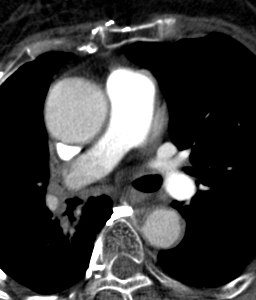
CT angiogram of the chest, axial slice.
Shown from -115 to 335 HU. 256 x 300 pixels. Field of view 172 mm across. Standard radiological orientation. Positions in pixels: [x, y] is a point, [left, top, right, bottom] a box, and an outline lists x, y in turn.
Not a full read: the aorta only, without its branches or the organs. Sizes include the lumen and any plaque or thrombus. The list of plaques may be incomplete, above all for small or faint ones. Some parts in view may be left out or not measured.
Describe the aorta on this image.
Ascending aorta: outline [63, 79, 82, 79, 95, 85, 106, 93, 107, 115, 98, 132, 87, 142, 67, 143, 55, 138, 48, 129, 46, 121, 47, 99, 50, 89]
- finding: wider than usual
- size: about 43 mm across
Descending aorta: outline [160, 205, 168, 205, 177, 209, 183, 216, 185, 222, 185, 230, 181, 239, 174, 245, 168, 247, 160, 247, 152, 244, 142, 231, 144, 218, 147, 213, 154, 207]
- finding: no aneurysm, dissection or stenosis
- size: diameter about 29 mm
- contrast-filled lumen: outline [157, 209, 174, 211, 178, 217, 178, 235, 166, 246, 152, 244, 142, 230, 147, 220, 147, 216], about 190 HU
- non-calcified wall material: [182, 223], along the left anterior wall, about 50 HU